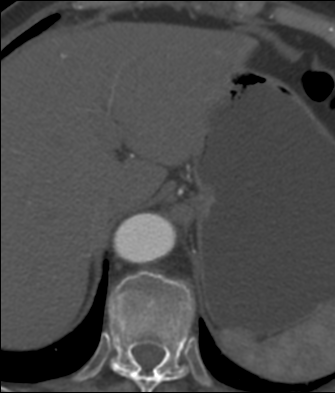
Axial CT angiogram image of the aorta.
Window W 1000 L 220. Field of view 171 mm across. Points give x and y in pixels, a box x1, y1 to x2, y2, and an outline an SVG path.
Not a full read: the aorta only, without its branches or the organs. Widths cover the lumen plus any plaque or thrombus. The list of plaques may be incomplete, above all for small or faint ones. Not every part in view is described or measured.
Findings:
Aorta x1=115 y1=215 x2=173 y2=261: single lumen, without aneurysm or stenosis, about 24 mm wide, cut at a slant. Patent lumen: near 340 HU.
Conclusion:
No aneurysm, dissection or stenosis here.